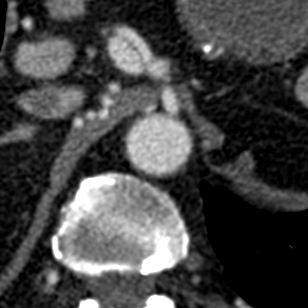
CT angiography of the aorta, axial slice.
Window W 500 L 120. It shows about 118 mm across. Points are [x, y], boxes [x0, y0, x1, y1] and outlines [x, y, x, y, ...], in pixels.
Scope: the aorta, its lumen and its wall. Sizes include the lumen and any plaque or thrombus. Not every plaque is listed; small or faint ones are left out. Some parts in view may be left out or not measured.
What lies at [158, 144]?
Contrast-filled lumen of the aorta.
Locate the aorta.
[128, 114, 189, 173].
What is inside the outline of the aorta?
Contrast-filled lumen: near 240 HU.
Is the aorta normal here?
No aneurysm, dissection or stenosis.
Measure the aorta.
About 24 mm across.